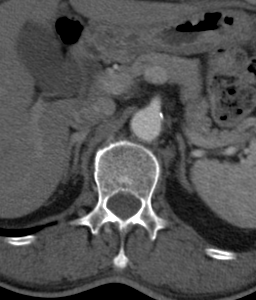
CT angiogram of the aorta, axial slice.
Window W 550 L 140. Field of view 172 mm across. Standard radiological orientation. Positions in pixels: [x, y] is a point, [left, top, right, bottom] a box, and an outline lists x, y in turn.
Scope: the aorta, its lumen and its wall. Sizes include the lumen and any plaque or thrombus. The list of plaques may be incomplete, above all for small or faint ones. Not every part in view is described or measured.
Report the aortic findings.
Aorta: [131, 109, 162, 140]
- finding: not aneurysmal, dissected or narrowed
- size: diameter about 21 mm
- lumen: about 210 HU
- calcified plaque: [161, 115], along the left anterior wall